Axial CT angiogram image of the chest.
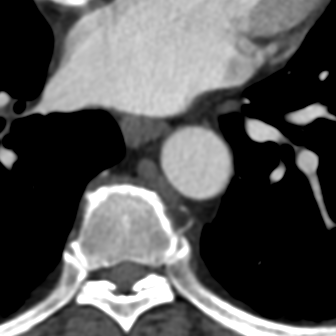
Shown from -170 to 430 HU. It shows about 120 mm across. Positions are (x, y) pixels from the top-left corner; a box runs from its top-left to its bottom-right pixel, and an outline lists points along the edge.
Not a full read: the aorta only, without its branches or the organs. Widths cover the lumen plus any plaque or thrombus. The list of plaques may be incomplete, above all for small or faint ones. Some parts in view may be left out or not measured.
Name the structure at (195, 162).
Contrast-filled lumen of the descending thoracic aorta.
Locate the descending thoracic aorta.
(162, 129)-(227, 197).
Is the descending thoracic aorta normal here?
Unremarkable.
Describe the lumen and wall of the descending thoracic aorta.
Contrast-filled lumen: about 270 HU.
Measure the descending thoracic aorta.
Diameter about 24 mm.